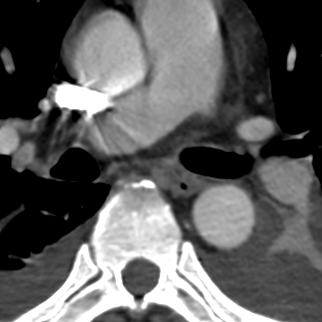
Axial CT angiography image of the chest.
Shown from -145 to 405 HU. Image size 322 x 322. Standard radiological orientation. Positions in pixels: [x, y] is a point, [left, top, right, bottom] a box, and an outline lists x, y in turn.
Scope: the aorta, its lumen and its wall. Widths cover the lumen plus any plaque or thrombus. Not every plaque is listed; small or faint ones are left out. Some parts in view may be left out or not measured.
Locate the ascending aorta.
[76, 22, 137, 90].
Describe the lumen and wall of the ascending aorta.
Contrast-filled lumen: about 220 HU.
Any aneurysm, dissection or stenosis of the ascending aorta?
No aneurysm, dissection or stenosis.
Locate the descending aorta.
[196, 187, 252, 246].
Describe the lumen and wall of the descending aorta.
Contrast-filled lumen: about 220 HU.
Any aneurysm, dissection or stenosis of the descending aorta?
Not aneurysmal, dissected or narrowed.